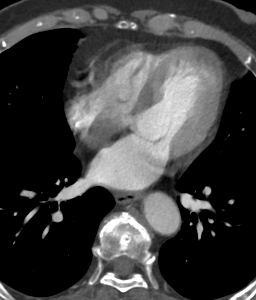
Transverse CT angiography image through the chest.
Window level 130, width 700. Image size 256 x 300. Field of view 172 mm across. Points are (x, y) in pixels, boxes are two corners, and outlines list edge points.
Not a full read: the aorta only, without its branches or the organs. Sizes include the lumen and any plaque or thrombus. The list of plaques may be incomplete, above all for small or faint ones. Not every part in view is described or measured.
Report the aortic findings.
Descending aorta (144, 193)-(179, 233): single lumen, without aneurysm or stenosis, short axis about 21 mm (oblique cut).